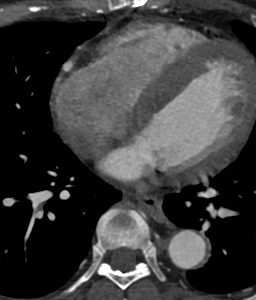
CT angiogram of the chest, axial slice.
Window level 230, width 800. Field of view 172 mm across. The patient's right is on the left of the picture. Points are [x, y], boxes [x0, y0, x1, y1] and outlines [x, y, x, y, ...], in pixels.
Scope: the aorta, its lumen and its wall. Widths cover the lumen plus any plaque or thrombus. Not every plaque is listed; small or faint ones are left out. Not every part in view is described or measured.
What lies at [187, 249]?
Patent lumen of the descending aorta.
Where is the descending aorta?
Outline [187, 230, 201, 233, 209, 243, 209, 255, 207, 259, 197, 267, 181, 267, 172, 260, 169, 253, 169, 245, 173, 237].
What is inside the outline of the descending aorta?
Patent lumen: near 320 HU. Non-calcified wall material: outline [197, 232, 201, 233, 207, 239, 209, 243, 209, 255, 201, 265, 195, 267, 194, 266, 203, 259, 206, 247, 202, 236, 197, 234], on the left side, about 90 HU.
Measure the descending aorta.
28 x 26 mm.
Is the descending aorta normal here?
Not aneurysmal, dissected or narrowed.